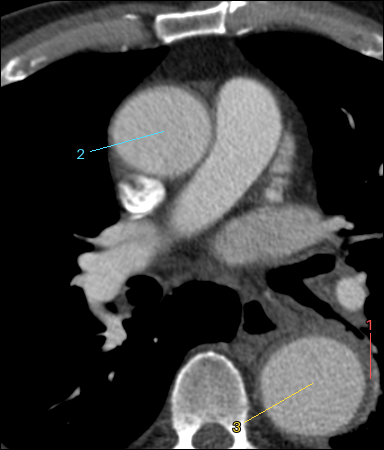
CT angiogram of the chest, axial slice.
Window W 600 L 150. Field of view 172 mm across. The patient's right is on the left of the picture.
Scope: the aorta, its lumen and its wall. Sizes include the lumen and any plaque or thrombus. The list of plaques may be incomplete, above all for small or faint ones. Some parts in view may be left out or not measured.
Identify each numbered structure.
1. Non-calcified wall material in the descending aorta.
2. Lumen of the ascending aorta.
3. Lumen of the descending aorta.
Mild dilatation of the ascending aorta. Aneurysm of the descending aorta. Non-calcified plaque or thrombus.